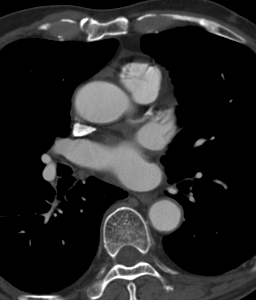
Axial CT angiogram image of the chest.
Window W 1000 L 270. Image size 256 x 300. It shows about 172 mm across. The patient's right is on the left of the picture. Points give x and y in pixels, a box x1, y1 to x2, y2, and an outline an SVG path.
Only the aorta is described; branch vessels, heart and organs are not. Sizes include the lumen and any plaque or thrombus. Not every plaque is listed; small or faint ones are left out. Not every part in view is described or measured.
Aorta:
Descending aorta x1=147 y1=198 x2=181 y2=232: no aneurysm, dissection or stenosis, 24 x 24 mm. Patent lumen: (x=164, y=215).
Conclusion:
No aneurysm, dissection or stenosis here.